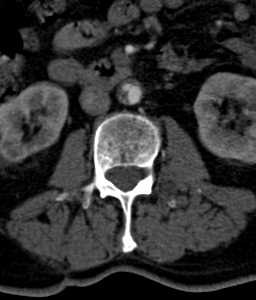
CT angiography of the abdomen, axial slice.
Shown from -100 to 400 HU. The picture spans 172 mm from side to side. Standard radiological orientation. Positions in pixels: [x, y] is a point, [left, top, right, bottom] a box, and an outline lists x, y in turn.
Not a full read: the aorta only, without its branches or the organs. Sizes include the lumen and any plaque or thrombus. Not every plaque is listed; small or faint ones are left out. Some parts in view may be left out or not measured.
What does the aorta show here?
Abdominal aorta: [117, 80, 140, 103]
- finding: wall thickening from plaque or thrombus, without a tight stenosis
- size: about 16 mm across
- patent lumen: [134, 93], taking 55% of the vessel's area
- non-calcified plaque or thrombus: outline [120, 85, 124, 91, 127, 91, 127, 97, 124, 97, 121, 101, 117, 95, 117, 89], along the right wall